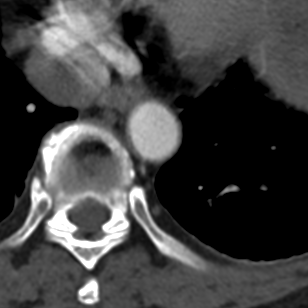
CT angiogram of the chest, axial slice.
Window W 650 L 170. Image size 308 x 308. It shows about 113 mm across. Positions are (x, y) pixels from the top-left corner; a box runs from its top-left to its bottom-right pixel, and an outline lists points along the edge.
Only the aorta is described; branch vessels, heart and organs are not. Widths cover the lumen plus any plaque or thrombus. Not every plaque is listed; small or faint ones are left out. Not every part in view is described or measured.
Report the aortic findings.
Descending aorta outline (146, 103) (162, 107) (175, 123) (175, 144) (162, 157) (142, 155) (131, 137) (132, 115): single lumen, without aneurysm or stenosis, measuring 21 by 16 mm. Contrast-filled lumen: about 300 HU.